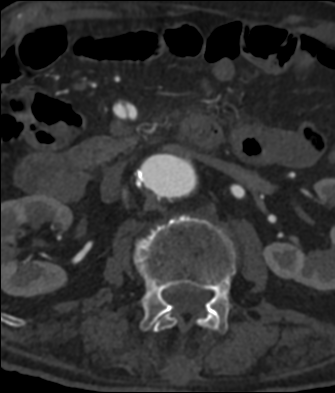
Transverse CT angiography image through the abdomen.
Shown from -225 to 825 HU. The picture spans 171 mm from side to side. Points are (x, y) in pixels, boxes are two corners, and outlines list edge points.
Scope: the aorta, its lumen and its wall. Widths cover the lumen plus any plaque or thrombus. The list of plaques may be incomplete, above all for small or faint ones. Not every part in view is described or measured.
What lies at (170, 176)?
Contrast-filled lumen of the abdominal aorta.
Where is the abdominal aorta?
(136, 155)-(195, 197).
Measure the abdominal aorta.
About 22 mm wide, cut at a slant.
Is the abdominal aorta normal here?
No aneurysm, dissection or stenosis.
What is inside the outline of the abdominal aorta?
Contrast-filled lumen: about 490 HU. Calcified plaque: (140, 174), on the right side.